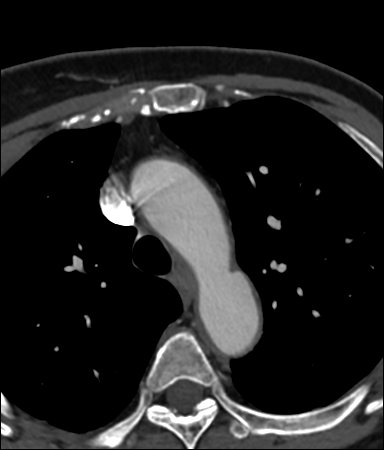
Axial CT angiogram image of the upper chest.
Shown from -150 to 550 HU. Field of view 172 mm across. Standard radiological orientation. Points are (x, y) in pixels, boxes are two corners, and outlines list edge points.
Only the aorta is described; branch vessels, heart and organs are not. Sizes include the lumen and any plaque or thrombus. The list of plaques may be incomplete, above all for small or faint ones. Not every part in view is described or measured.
Findings:
Aortic arch outline (151, 161) (176, 162) (185, 167) (200, 180) (218, 209) (227, 236) (228, 270) (240, 273) (246, 280) (257, 311) (257, 329) (241, 351) (225, 353) (213, 341) (201, 318) (200, 284) (194, 269) (134, 202) (135, 171): single lumen, without aneurysm or stenosis, seen along its length, about 29 mm in width.
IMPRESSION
No aneurysm, dissection or stenosis here.